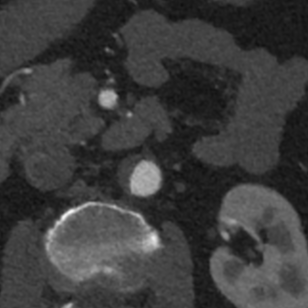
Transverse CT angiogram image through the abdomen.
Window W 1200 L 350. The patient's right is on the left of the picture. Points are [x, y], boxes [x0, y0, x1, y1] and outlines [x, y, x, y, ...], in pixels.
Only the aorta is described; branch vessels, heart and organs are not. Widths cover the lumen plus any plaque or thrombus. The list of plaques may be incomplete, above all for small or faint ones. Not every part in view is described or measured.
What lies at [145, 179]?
True lumen of the abdominal aorta.
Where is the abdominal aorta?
[120, 156, 161, 195].
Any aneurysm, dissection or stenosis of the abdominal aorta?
Dissection.
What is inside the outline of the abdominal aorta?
True lumen: outline [143, 160, 151, 162, 159, 170, 161, 179, 159, 187, 153, 193, 137, 195, 131, 193, 129, 183, 133, 170], near 530 HU. False lumen: [126, 170], on the right side, near 60 HU.